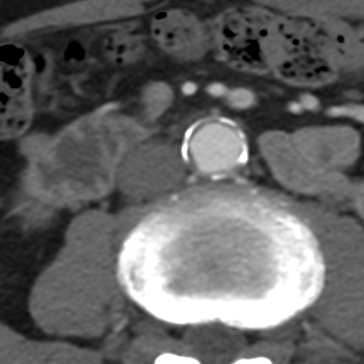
Transverse CT angiogram image through the abdomen.
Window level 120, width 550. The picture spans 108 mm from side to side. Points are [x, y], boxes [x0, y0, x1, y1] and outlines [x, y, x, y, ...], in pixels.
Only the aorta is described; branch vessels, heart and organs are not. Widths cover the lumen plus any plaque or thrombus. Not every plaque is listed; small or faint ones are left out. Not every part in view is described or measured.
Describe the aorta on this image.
Abdominal aorta: [180, 117, 250, 180]
- finding: not aneurysmal, dissected or narrowed
- size: measuring 21 by 19 mm
- lumen: [214, 148]
- wall calcification: [184, 149], along the right wall; [243, 157], along the left wall